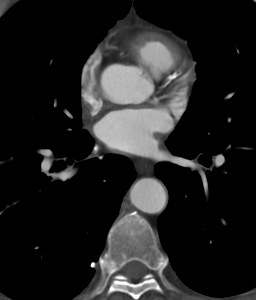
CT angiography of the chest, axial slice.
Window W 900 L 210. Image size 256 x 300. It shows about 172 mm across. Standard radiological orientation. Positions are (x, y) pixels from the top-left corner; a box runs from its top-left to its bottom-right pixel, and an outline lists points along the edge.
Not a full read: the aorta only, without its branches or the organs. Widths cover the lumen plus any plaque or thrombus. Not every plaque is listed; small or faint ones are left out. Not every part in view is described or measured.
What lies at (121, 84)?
Patent lumen of the proximal ascending aorta.
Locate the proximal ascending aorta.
(102, 65)-(151, 103).
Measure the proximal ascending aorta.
About 25 mm wide, cut at a slant.
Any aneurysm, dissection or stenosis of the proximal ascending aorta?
Single lumen, without aneurysm or stenosis.
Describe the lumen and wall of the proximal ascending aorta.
Patent lumen: about 400 HU.
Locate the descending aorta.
(131, 179)-(165, 212).
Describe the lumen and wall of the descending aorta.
Patent lumen: about 350 HU.
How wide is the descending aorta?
24 x 22 mm.
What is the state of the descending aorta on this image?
Unremarkable.